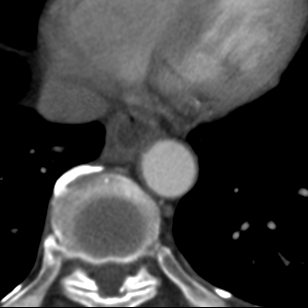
CT angiography of the chest, axial slice.
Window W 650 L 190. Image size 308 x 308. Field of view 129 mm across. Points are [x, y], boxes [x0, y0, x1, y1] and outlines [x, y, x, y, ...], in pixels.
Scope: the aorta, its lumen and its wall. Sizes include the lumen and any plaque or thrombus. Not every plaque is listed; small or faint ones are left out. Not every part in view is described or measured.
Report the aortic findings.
[{"segment": "descending thoracic aorta", "location": "[135, 134, 196, 195]", "finding": "not aneurysmal, dissected or narrowed", "size": "about 26 mm across", "contrast-filled lumen": "outline [164, 140, 181, 145, 193, 160, 194, 173, 190, 185, 177, 195, 159, 194, 143, 175, 143, 155, 157, 142]", "non-calcified wall material": "outline [162, 134, 178, 137, 184, 142, 178, 144, 171, 139, 157, 141, 142, 155, 142, 175, 145, 179, 143, 184, 136, 174, 136, 155, 149, 139], on the right anterior side"}]